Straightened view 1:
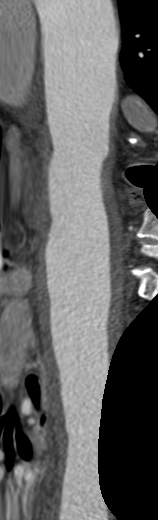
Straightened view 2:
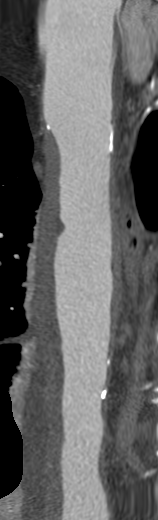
Straightened (curved planar) CT angiogram reformats of the aorta in two planes at right angles.
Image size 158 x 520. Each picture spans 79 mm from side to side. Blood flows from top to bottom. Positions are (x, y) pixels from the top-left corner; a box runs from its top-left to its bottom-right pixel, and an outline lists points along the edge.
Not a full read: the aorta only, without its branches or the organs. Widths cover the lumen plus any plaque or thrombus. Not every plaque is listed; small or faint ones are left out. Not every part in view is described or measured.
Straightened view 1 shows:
Ascending aorta (33, 0)-(118, 81): single lumen, without dissection or stenosis; this cut does not show the true width, cut off-center by this plane.
Aorta from the ascending part to the descending thoracic part (36, 53)-(124, 519): dissected, with a true and a false lumen, greatest width here about 42 mm. True lumen: outline (107, 54) (115, 55) (116, 89) (108, 118) (108, 151) (99, 173) (107, 220) (110, 299) (108, 369) (97, 439) (98, 484) (107, 519) (60, 519) (69, 442) (51, 334) (45, 261) (53, 221) (48, 186) (54, 153) (45, 82) (78, 62). False lumen: outline (46, 126) (53, 147) (47, 186) (52, 221) (44, 261) (50, 300) (50, 334) (59, 372) (68, 442) (59, 519) (48, 519) (60, 476) (61, 453) (49, 369) (43, 356) (36, 286) (41, 247) (38, 186) (45, 144) (42, 133); outline (114, 103) (117, 114) (113, 135) (110, 137) (109, 118); outline (110, 140) (114, 151) (110, 182) (124, 255) (124, 272) (120, 275) (122, 298) (117, 319) (121, 329) (111, 356) (107, 351) (107, 318) (111, 299) (110, 246) (108, 220) (104, 210) (100, 181) (102, 161) (109, 151) (108, 142).
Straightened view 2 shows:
Ascending aorta (39, 0)-(121, 68): single lumen, without dissection or stenosis; this cut does not show the true width, only partly in this plane.
Aorta from the ascending part to the descending thoracic part (32, 57)-(121, 519): dissection, up to about 42 mm wide on this picture. True lumen: (78, 105). False lumen: (46, 309); (116, 284). Wall calcification: (48, 127); (103, 395); (111, 147).
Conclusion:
Dissection of the aortic arch and descending aorta. Aortic wall calcification.